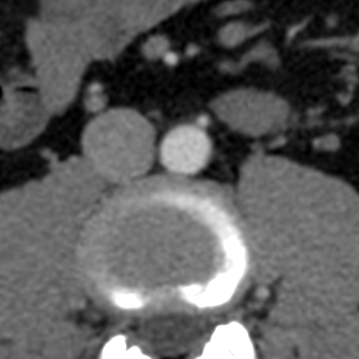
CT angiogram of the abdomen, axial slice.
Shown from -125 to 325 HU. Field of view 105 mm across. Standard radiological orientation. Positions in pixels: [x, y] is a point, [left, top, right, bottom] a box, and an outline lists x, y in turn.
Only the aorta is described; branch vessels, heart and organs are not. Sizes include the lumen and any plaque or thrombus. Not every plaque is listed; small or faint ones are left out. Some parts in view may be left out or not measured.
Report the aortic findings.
Abdominal aorta outline [180, 126, 196, 126, 208, 140, 206, 159, 187, 173, 175, 173, 161, 161, 163, 141]: unremarkable, measuring 15 by 13 mm.